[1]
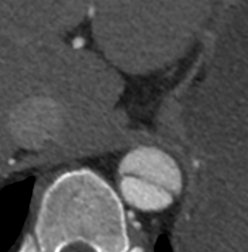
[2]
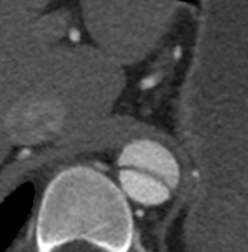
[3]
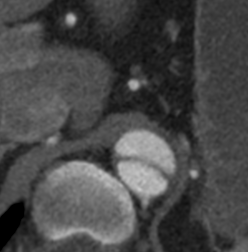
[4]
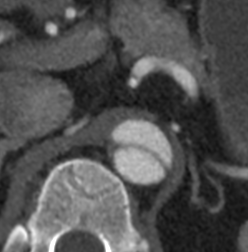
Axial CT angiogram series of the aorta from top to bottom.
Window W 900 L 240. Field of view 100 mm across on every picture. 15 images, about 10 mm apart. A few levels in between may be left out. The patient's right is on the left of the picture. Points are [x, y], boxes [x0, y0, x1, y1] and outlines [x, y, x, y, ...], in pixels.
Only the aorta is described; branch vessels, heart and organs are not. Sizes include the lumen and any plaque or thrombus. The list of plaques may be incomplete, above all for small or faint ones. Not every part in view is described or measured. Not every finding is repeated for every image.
Image 2. Aorta [120, 140, 178, 204]: dissected, with a true and a false lumen, measuring 27 by 24 mm. True lumen: [138, 185], along the posterior wall. False lumen: [148, 156], on the anterior side, near 380 HU.
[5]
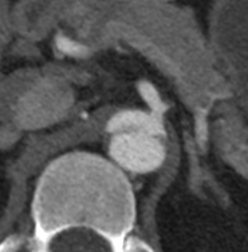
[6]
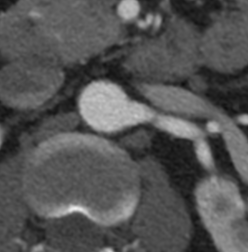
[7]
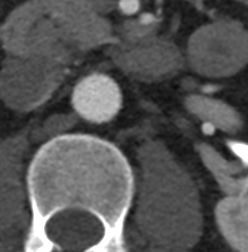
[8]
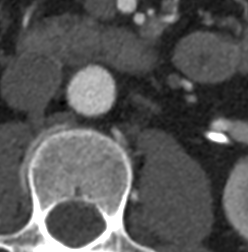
Image 5. Aorta [106, 110, 165, 171]: dissection, measuring 27 by 24 mm. True lumen: [138, 155], along the posterior wall. False lumen: [135, 124], along the anterior wall, about 400 HU.
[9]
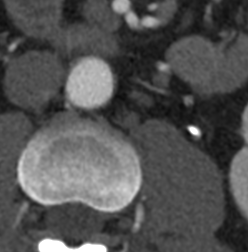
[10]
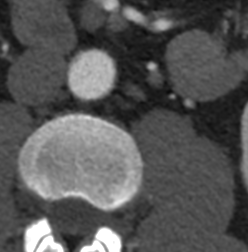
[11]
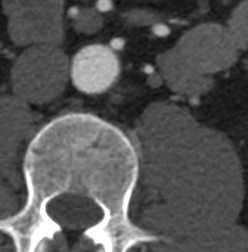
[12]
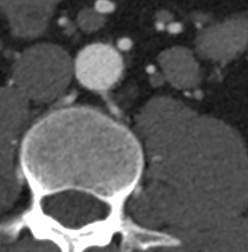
Image 12. Abdominal aorta [77, 44, 120, 91]: single lumen, without aneurysm or stenosis, about 18 mm across.
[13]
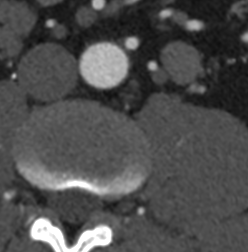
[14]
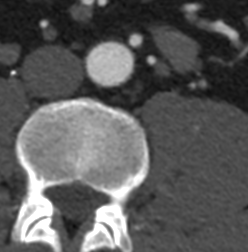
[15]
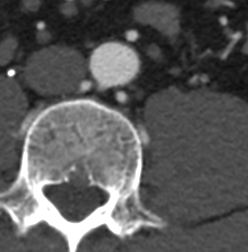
Image 14. Abdominal aorta [87, 42, 132, 84]: single lumen, without aneurysm or stenosis, about 18 mm across.
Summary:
Dissection of the aorta, seen from images 1 to 5, widest on image 1 (short axis about 24 mm).